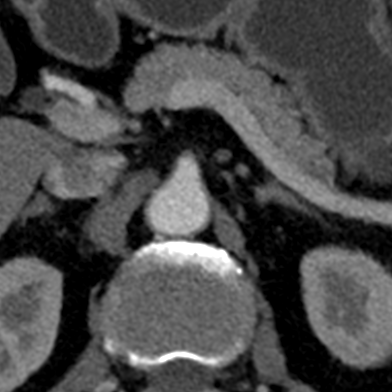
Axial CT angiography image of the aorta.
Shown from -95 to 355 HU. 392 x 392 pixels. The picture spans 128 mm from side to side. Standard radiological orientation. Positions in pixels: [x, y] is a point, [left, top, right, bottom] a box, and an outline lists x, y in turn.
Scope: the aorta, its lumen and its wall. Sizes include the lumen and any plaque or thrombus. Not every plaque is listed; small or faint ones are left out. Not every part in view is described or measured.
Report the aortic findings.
Aorta [151, 182, 205, 233]: no aneurysm, dissection or stenosis, measuring 19 by 17 mm. Contrast-filled lumen: about 210 HU.